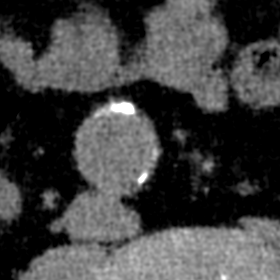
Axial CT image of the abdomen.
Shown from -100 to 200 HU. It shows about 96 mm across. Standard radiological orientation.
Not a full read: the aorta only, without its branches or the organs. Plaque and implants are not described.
Aortic parts shown: abdominal aorta.
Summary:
No intravenous contrast. The aortic blood measures about 50 HU. No aortic aneurysm.